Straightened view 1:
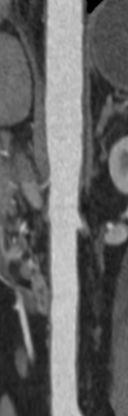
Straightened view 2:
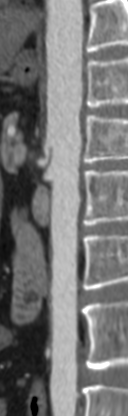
Straightened (curved planar) CT angiogram reformats of the aorta in two planes at right angles.
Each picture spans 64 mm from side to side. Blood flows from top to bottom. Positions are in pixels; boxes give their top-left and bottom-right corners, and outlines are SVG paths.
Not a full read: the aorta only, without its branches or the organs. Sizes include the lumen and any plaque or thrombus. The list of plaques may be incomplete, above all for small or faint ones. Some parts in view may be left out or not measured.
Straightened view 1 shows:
Aorta from the descending thoracic part to the abdominal part outline M48 0H81L80 108L82 129L80 135L81 162L76 189L77 213L81 225L75 232L77 303L74 330L76 342L74 381L76 404L80 415H53L52 413L51 304L53 296L51 221L48 213L51 167L45 121Z: normal, greatest width here about 18 mm.
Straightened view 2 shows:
Aorta from the descending thoracic part to the abdominal part outline M47 0H80L82 10L80 78L82 99L78 112L81 146L77 171L80 201L76 215L75 253L77 333L75 384L77 396L74 415H54L50 388L53 350L51 301L53 186L46 176L51 156L45 148L48 124Z: normal, greatest width here about 18 mm.
IMPRESSION
Normal aorta here.